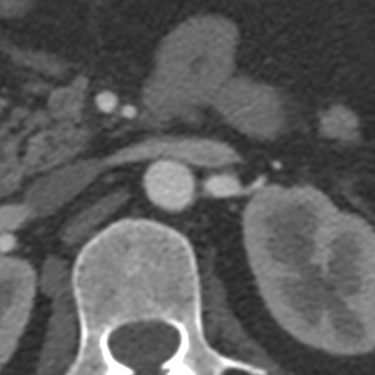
Transverse CT angiography image through the abdomen.
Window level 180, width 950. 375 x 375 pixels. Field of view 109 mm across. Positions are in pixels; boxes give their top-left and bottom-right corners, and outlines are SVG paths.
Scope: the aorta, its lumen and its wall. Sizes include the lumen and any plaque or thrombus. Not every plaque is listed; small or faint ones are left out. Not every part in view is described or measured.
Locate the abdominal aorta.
x1=146 y1=160 x2=191 y2=207.
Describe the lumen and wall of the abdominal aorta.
Patent lumen: near 350 HU.
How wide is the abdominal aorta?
Diameter about 14 mm.
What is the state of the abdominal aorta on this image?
Normal.